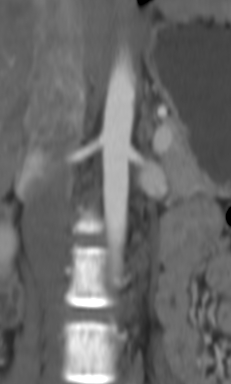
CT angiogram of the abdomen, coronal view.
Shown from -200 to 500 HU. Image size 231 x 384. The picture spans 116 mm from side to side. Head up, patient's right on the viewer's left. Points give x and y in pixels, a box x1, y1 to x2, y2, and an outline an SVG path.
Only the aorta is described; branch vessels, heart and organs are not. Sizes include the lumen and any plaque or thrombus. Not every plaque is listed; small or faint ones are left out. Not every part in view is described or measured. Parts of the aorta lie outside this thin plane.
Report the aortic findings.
Aorta from the diaphragm to the abdominal part x1=100 y1=69 x2=133 y2=245: not aneurysmal, dissected or narrowed, up to about 12 mm wide on this picture.